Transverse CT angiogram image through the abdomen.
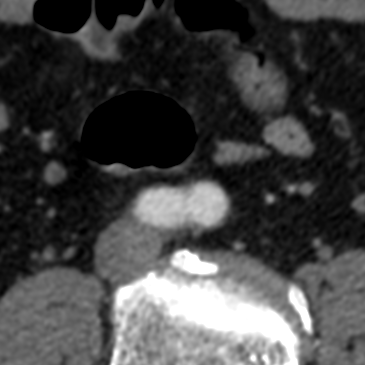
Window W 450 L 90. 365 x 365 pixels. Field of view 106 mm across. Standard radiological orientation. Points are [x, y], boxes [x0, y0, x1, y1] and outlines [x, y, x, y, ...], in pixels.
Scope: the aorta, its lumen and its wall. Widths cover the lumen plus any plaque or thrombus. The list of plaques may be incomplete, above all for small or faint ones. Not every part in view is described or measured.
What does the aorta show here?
Abdominal aorta: [136, 182, 225, 227]
- finding: not aneurysmal, dissected or narrowed
- size: short axis about 12 mm, close to where it divides